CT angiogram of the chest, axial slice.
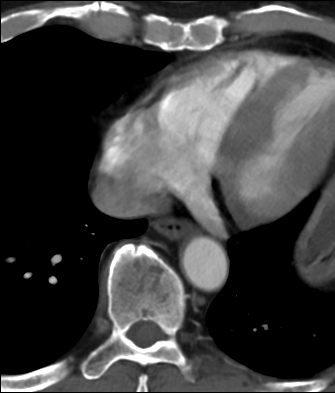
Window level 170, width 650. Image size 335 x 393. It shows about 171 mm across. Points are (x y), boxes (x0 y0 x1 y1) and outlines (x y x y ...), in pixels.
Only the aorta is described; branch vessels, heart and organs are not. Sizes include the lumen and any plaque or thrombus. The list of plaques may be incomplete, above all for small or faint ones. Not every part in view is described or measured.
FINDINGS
Descending aorta (181 237 226 290): no aneurysm, dissection or stenosis, 29 x 23 mm.
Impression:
No aneurysm, dissection or stenosis here.